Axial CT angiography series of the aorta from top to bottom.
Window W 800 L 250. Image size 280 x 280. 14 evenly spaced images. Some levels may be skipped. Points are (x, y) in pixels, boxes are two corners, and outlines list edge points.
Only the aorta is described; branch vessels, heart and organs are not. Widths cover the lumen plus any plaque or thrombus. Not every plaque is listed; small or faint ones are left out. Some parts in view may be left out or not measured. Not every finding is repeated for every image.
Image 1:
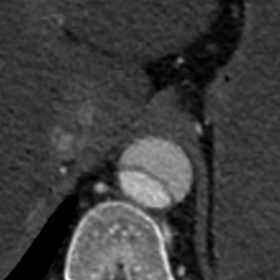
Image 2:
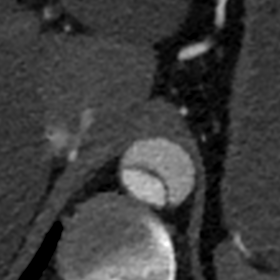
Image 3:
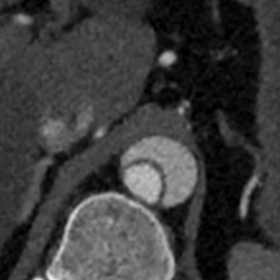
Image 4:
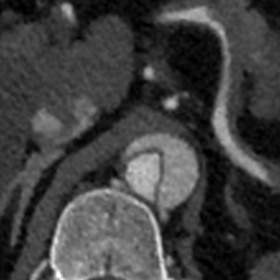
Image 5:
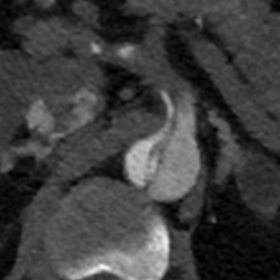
Image 4. Aorta (126, 134)-(196, 207): dissection. True lumen: (142, 178), along the right posterior wall. False lumen: (153, 159), on the right anterior side; (179, 172), on the left side.
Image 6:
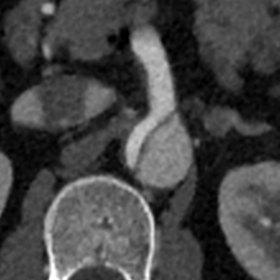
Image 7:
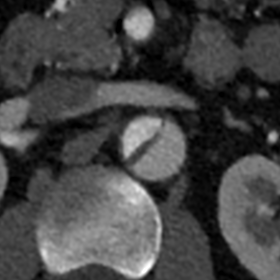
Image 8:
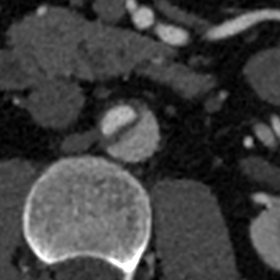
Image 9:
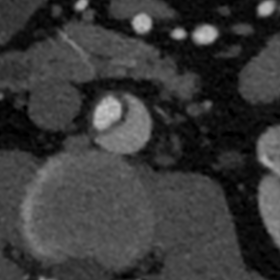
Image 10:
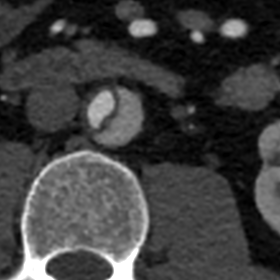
Image 10. Abdominal aorta (88, 90)-(140, 143): dissection, with two lumens. True lumen: (101, 106), on the right anterior side. False lumen: (126, 124), on the left posterior side, near 230 HU.
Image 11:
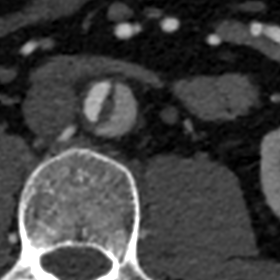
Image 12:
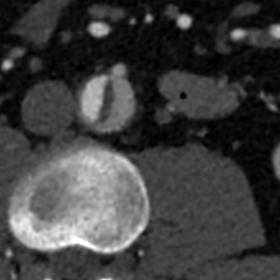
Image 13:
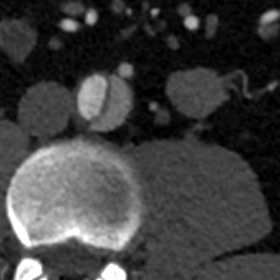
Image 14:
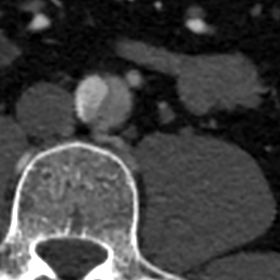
Image 12. Abdominal aorta (80, 75)-(133, 130): dissected, with a true and a false lumen. True lumen: (91, 102), along the right wall. False lumen: (123, 96), on the left side, about 230 HU.
Conclusion:
Dissection of the aorta, seen from images 1 to 14, widest on image 5.